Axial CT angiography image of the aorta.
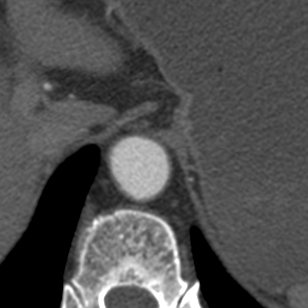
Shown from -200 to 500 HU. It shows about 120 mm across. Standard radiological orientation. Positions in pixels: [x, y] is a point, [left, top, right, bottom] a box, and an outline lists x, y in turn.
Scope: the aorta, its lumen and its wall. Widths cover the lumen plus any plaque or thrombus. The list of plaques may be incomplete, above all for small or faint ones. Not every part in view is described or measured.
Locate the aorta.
[108, 134, 174, 200].
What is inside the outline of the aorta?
Patent lumen: outline [134, 136, 162, 148, 167, 164, 167, 176, 159, 190, 139, 199, 117, 180, 112, 166, 113, 149]. Non-calcified plaque or thrombus: [171, 163], on the left side.
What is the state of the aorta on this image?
Single lumen, without aneurysm or stenosis.
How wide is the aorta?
26 x 26 mm.